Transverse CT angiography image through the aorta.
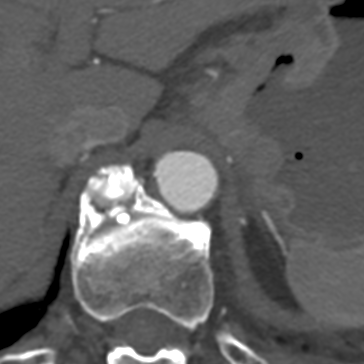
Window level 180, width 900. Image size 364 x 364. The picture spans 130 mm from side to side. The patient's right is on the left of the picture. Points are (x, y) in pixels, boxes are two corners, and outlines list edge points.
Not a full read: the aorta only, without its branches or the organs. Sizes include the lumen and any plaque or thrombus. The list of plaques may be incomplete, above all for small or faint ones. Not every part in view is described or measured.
Findings:
Aorta outline (174, 154) (195, 154) (212, 169) (214, 186) (210, 196) (195, 209) (182, 209) (172, 203) (155, 179) (159, 163): single lumen, without aneurysm or stenosis, about 20 mm across.
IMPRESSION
No aneurysm, dissection or stenosis here.